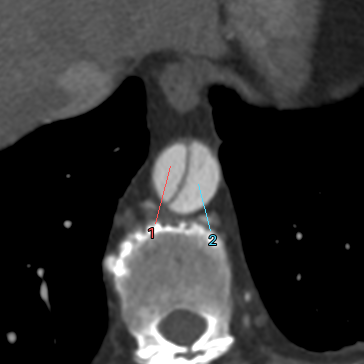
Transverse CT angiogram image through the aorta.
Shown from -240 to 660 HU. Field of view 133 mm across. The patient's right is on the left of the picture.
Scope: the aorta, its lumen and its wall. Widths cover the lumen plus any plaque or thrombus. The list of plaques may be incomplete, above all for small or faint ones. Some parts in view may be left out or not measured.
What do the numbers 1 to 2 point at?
1. True lumen of the aorta.
2. False lumen of the aorta.
Dissection of the aorta.